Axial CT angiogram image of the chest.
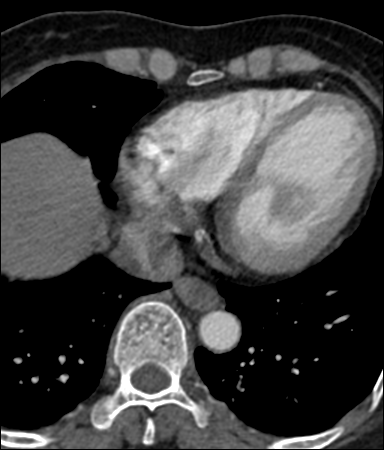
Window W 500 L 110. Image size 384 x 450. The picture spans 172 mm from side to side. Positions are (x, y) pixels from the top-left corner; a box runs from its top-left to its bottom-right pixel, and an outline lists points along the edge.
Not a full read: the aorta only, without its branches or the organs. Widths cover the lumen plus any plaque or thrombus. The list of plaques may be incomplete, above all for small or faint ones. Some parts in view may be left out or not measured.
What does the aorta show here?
Descending thoracic aorta (201, 312)-(237, 348): single lumen, without aneurysm or stenosis, about 17 mm across.